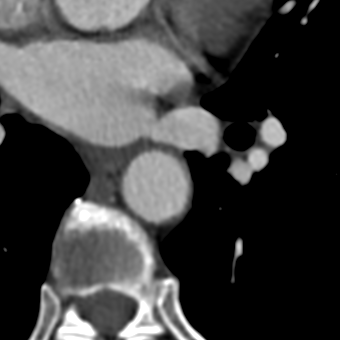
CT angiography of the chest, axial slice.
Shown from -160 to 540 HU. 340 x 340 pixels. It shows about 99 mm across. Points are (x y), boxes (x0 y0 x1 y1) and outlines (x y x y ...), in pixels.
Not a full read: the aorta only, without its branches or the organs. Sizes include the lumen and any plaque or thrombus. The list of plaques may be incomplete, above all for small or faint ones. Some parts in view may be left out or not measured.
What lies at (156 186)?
Patent lumen of the descending aorta.
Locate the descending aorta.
(126 153 185 218).
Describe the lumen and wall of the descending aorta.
Patent lumen: about 300 HU.
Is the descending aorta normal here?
Not aneurysmal, dissected or narrowed.
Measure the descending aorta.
20 x 18 mm.